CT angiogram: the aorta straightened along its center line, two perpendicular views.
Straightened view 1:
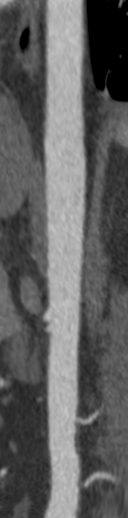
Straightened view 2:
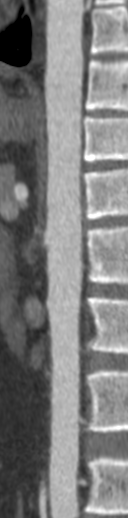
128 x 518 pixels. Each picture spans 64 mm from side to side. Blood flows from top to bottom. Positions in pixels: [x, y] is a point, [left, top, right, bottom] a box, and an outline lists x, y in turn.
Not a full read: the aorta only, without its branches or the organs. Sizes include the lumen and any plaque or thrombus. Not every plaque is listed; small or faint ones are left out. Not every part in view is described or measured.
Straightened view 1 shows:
Aorta from the descending thoracic part to the abdominal part outline [48, 0, 81, 0, 79, 92, 84, 205, 75, 351, 75, 407, 80, 410, 75, 421, 79, 432, 76, 484, 80, 496, 75, 517, 46, 517, 53, 487, 47, 413, 50, 410, 52, 335, 48, 331, 50, 323, 43, 318, 50, 304, 48, 208, 43, 201, 47, 195]: no aneurysm, dissection or stenosis, up to about 19 mm wide on this picture. Non-calcified wall material: [76, 435].
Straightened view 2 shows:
Aorta from the descending thoracic part to the abdominal part outline [48, 0, 82, 0, 83, 8, 76, 517, 53, 517, 47, 494, 51, 479, 48, 433, 52, 432, 47, 415, 52, 411, 53, 392, 53, 342, 47, 317, 49, 253, 44, 244, 49, 183]: not aneurysmal, dissected or narrowed, up to about 18 mm wide on this picture. Non-calcified wall material: [50, 417].
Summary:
No aneurysm, dissection or stenosis here. Atherosclerosis, with non-calcified plaque or thrombus.